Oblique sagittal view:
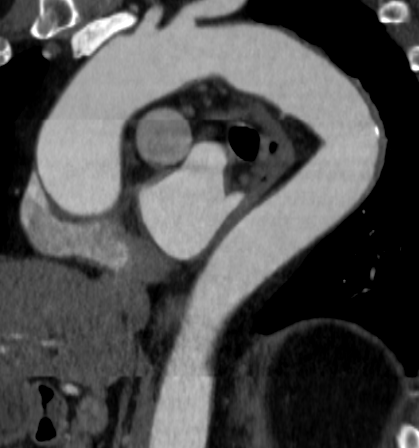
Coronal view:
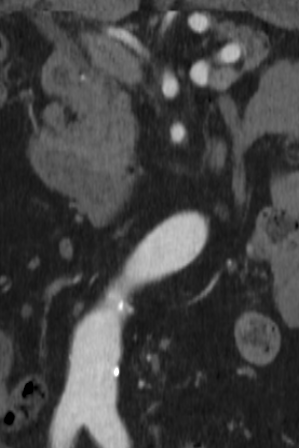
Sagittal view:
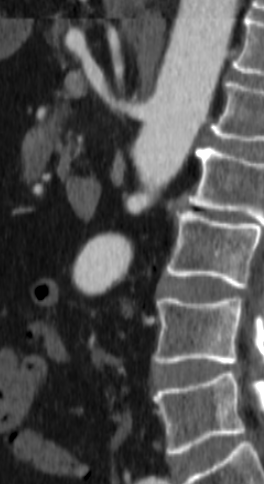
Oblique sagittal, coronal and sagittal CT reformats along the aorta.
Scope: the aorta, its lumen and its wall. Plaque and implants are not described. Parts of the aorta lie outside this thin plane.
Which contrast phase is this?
Arterial phase. The aortic blood measures about 310 HU.
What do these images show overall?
Aorta of a patient over 70, with age-related change at most.